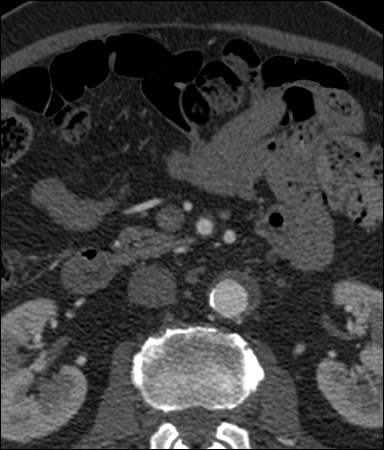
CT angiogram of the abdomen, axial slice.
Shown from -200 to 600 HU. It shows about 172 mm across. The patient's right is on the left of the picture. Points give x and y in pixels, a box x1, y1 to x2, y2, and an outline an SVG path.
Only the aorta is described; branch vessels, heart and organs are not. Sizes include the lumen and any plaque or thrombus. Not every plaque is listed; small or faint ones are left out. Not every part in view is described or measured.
Aorta:
Abdominal aorta x1=209 y1=269 x2=258 y2=317: dissection, 23 x 22 mm. True lumen: (x=234, y=298), on the right posterior side, near 290 HU. False lumen: (x=246, y=281), along the left anterior wall, about 40 HU. Calcified plaque: (x=212, y=303), on the right side.
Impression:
Dissection of the abdominal aorta. Aortic wall calcification.